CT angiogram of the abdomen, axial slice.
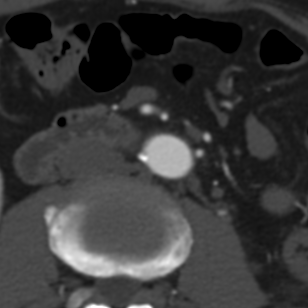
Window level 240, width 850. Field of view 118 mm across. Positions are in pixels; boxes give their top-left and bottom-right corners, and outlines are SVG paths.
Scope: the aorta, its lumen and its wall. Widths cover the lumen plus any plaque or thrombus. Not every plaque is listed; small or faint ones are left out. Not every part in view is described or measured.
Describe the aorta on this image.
Abdominal aorta x1=142 y1=135 x2=192 y2=177: no aneurysm, dissection or stenosis, short axis about 16 mm (oblique cut). Calcified plaque: (x=144, y=158), along the right wall.